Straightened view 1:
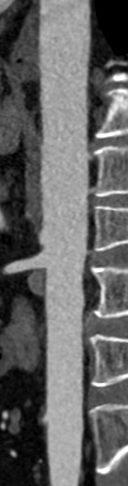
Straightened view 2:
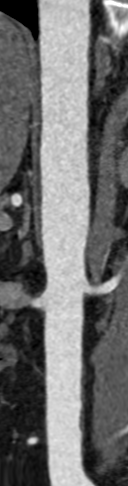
CT angiography: the aorta straightened along its center line, two perpendicular views.
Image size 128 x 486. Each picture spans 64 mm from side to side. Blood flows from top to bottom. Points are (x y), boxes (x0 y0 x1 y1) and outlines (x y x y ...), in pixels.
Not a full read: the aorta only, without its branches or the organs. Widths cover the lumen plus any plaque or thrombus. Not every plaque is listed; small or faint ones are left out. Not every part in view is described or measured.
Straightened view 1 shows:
Aorta from the descending thoracic part to the abdominal part (39 0 89 485): single lumen, without aneurysm or stenosis, greatest width here about 24 mm.
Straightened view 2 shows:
Aorta from the descending thoracic part to the abdominal part (39 0 93 485): not aneurysmal, dissected or narrowed, up to about 24 mm wide on this picture.
Impression:
No aneurysm, dissection or stenosis here.